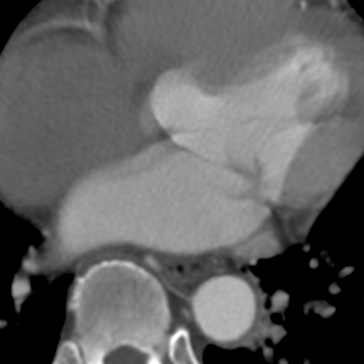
Transverse CT angiography image through the chest.
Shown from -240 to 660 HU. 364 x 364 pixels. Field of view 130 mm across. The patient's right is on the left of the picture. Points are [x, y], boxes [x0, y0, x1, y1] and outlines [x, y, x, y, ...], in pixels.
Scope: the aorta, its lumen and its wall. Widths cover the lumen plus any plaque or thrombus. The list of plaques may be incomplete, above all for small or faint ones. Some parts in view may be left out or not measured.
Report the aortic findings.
Descending thoracic aorta outline [220, 276, 239, 278, 254, 295, 252, 323, 242, 335, 231, 341, 216, 341, 207, 335, 193, 312, 193, 297, 197, 291, 208, 280]: no aneurysm, dissection or stenosis, diameter about 23 mm.